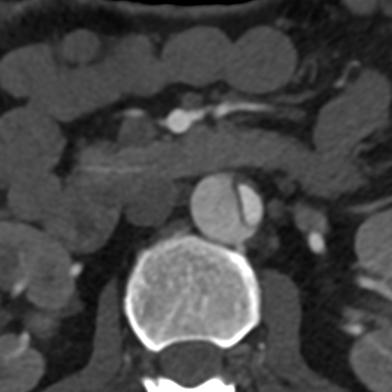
CT angiogram of the abdomen, axial slice.
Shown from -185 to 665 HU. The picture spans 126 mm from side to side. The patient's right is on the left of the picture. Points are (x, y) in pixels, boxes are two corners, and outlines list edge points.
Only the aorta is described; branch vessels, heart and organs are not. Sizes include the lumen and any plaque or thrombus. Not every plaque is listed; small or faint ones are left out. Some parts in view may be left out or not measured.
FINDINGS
Abdominal aorta (191, 175)-(261, 245): dissected, with a true and a false lumen, diameter about 23 mm. True lumen: outline (239, 184) (246, 184) (261, 201) (261, 218) (257, 224) (249, 219) (241, 205), on the left side. False lumen: (215, 209), near 280 HU.
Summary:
Dissection of the abdominal aorta.